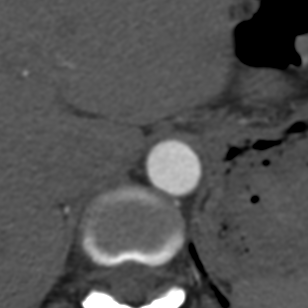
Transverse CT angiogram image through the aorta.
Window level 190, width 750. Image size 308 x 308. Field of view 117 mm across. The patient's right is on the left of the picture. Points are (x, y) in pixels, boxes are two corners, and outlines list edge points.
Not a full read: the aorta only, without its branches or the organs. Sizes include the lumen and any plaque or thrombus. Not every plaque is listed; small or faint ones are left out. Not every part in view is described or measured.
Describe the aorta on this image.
Aorta: outline (166, 140) (178, 140) (185, 144) (200, 164) (198, 180) (182, 194) (164, 191) (148, 175) (151, 150)
- finding: unremarkable
- size: 22 x 20 mm